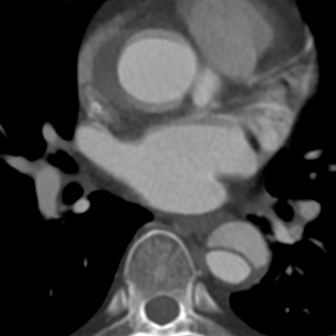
Axial CT angiogram image of the chest.
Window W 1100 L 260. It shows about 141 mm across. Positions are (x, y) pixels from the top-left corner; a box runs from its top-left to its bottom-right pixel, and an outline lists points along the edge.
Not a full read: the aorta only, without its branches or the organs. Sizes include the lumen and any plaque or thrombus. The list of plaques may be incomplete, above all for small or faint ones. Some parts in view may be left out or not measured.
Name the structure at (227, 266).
True lumen of the descending aorta.
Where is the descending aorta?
Outline (230, 221) (252, 226) (262, 237) (267, 250) (267, 262) (262, 275) (246, 286) (236, 286) (215, 276) (205, 261) (207, 242) (212, 232).
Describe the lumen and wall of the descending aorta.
True lumen: outline (210, 250) (228, 250) (238, 255) (242, 261) (248, 263) (249, 275) (238, 283) (228, 283) (215, 276) (205, 261) (205, 254), on the right posterior side, near 420 HU. False lumen: outline (230, 221) (248, 223) (259, 233) (267, 250) (267, 262) (264, 265) (254, 267) (241, 252) (230, 246) (207, 246) (212, 232), along the anterior wall, near 320 HU. Non-calcified plaque or thrombus: (256, 274), on the left posterior side, near 50 HU.
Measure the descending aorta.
About 27 mm across.
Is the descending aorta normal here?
Dissection.